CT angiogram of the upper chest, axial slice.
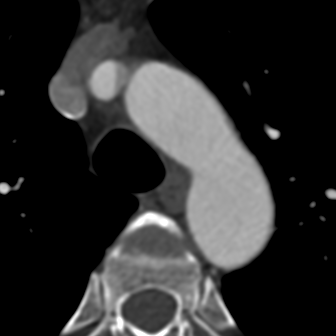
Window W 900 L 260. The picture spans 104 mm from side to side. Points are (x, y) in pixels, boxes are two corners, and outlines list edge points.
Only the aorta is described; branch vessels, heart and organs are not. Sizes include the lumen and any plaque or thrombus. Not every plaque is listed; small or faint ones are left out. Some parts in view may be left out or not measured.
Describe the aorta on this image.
Aortic arch outline (104, 60) (114, 60) (128, 70) (145, 62) (168, 64) (196, 79) (220, 105) (237, 140) (259, 166) (272, 203) (272, 230) (261, 249) (245, 263) (217, 267) (197, 247) (186, 220) (191, 173) (134, 125) (126, 111) (126, 102) (119, 95) (100, 100) (91, 93) (89, 75): not aneurysmal, dissected or narrowed, cut lengthwise, about 26 mm wide.